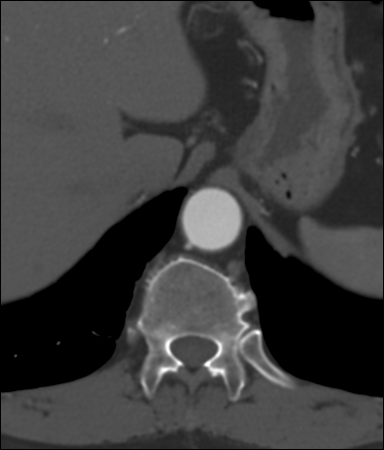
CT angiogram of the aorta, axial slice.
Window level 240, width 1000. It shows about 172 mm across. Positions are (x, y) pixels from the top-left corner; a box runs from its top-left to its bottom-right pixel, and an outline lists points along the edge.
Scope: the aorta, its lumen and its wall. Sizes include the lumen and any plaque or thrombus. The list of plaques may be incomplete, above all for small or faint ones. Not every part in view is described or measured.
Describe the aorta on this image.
Aorta outline (202, 188) (224, 189) (236, 200) (240, 208) (242, 222) (239, 233) (234, 241) (224, 248) (205, 249) (193, 246) (183, 231) (183, 207) (189, 197): no aneurysm, dissection or stenosis, measuring 29 by 27 mm.